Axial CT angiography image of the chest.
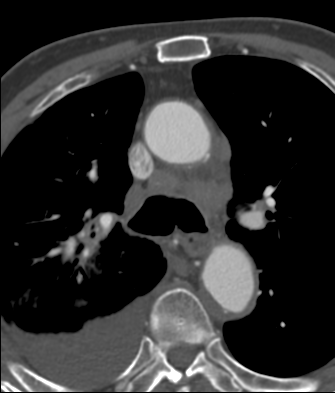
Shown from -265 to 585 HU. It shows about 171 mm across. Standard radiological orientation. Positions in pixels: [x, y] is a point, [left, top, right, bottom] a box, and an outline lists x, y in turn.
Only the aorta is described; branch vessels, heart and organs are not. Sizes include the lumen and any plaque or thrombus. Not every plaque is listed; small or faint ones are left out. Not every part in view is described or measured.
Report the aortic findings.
Ascending aorta: outline [165, 102, 182, 102, 203, 115, 211, 123, 215, 132, 215, 147, 211, 158, 206, 163, 195, 167, 182, 167, 160, 158, 149, 148, 145, 140, 145, 124, 153, 109]
- finding: not aneurysmal, dissected or narrowed
- size: about 31 mm wide, cut at a slant
- non-calcified plaque or thrombus: outline [202, 157, 204, 158, 203, 163, 195, 167, 182, 167, 181, 165], on the left posterior side; outline [203, 116, 211, 123, 215, 132, 213, 151, 208, 150, 210, 133, 203, 121], along the left wall
Descending aorta: outline [221, 245, 232, 245, 239, 248, 247, 256, 256, 275, 256, 303, 244, 315, 230, 319, 214, 316, 206, 308, 202, 299, 204, 262, 208, 254]
- finding: single lumen, without aneurysm or stenosis
- size: about 29 mm wide, cut at a slant
- lumen: outline [224, 245, 231, 246, 242, 253, 251, 269, 252, 292, 240, 311, 232, 311, 223, 307, 204, 284, 203, 273, 207, 259, 215, 248]
- non-calcified plaque or thrombus: outline [254, 285, 257, 286, 256, 303, 244, 315, 221, 319, 214, 316, 203, 303, 202, 287, 205, 286, 223, 308, 224, 313, 240, 312, 250, 299], along the posterior wall